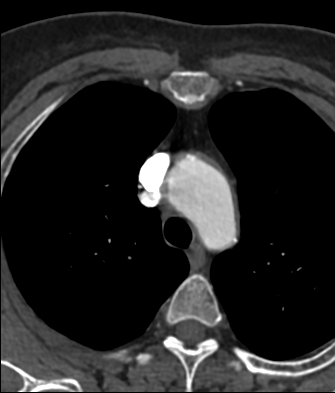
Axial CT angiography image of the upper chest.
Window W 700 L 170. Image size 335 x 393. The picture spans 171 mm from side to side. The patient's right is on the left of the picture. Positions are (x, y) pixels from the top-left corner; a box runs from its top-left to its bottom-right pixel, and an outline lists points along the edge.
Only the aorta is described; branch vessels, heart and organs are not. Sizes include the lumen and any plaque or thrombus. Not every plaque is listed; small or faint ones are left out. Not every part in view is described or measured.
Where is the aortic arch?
(164, 153)-(235, 248).
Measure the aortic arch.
Seen along its length, about 28 mm in width.
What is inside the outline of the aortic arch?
Lumen: about 330 HU.
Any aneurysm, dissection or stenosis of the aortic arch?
No dissection or stenosis seen; the true width is hard to judge on this cut.